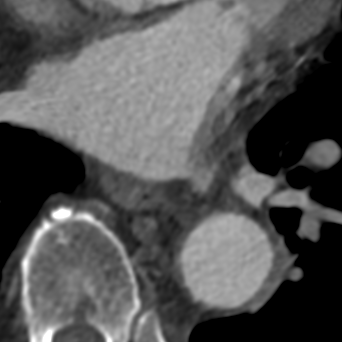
Transverse CT angiography image through the chest.
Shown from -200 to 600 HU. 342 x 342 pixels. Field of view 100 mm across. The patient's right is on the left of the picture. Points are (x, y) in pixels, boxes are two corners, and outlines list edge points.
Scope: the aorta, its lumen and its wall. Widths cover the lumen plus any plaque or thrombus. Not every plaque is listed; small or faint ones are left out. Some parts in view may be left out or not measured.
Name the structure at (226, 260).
Contrast-filled lumen of the descending aorta.
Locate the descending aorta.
(181, 213)-(274, 307).
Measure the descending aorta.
Measuring 28 by 25 mm.
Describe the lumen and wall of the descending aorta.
Contrast-filled lumen: about 300 HU.
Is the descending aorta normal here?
Single lumen, without aneurysm or stenosis.